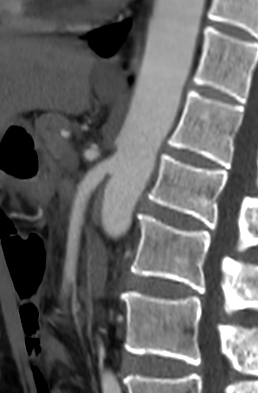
Sagittal CT angiography reformat of the abdominal aorta.
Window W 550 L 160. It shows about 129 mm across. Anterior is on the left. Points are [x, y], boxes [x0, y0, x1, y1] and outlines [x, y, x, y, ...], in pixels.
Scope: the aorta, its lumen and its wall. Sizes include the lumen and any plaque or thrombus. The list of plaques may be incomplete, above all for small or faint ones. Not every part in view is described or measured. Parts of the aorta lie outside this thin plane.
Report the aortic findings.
Aorta from the descending thoracic part to the abdominal part outline [158, 0, 203, 2, 188, 72, 172, 122, 130, 209, 125, 230, 111, 235, 103, 222, 104, 195, 112, 178, 110, 164, 119, 150, 116, 140, 126, 127, 137, 92]: not aneurysmal, dissected or narrowed, up to about 23 mm wide on this picture.